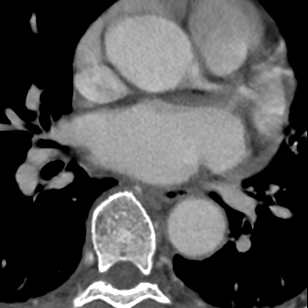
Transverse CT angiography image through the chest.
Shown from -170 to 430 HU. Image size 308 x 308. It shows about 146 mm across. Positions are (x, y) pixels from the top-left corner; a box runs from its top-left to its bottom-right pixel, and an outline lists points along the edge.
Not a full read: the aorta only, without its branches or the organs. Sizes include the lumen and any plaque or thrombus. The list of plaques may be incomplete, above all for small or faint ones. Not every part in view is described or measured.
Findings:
Proximal ascending aorta (128, 34): no dissection or stenosis seen.
Descending thoracic aorta (168, 197)-(224, 254): single lumen, without aneurysm or stenosis, diameter about 27 mm.
Conclusion:
No aneurysm, dissection or stenosis here.